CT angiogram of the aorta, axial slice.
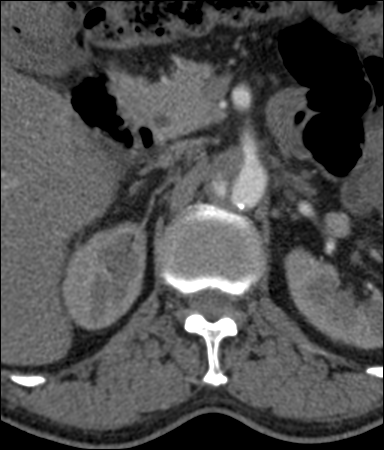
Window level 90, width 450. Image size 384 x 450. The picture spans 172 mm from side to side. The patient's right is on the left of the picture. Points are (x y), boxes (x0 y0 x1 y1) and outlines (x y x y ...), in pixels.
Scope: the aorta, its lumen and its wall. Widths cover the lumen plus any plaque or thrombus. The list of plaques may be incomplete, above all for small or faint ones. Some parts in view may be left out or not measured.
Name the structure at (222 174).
False lumen of the aorta.
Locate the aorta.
Outline (241 149 251 149 254 152 264 175 264 185 260 197 251 206 227 209 219 206 209 196 206 172 209 165 222 153 237 152).
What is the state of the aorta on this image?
Dissected, with a true and a false lumen.
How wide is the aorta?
Measuring 28 by 26 mm.
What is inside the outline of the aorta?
True lumen: (249 186), along the left wall. False lumen: outline (226 152 242 152 245 155 239 177 231 190 231 202 236 209 219 206 209 196 206 188 207 168 219 155), along the right wall, about 70 HU.